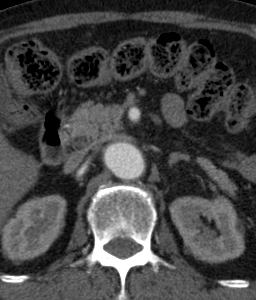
CT angiography of the aorta, axial slice.
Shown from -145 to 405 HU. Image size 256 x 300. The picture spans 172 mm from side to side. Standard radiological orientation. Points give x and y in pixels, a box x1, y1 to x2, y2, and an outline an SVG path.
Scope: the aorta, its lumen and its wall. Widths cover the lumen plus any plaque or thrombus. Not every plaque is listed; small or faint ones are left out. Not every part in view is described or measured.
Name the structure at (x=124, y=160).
Patent lumen of the aorta.
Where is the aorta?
x1=105 y1=143 x2=143 y2=178.
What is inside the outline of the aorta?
Patent lumen: near 260 HU.
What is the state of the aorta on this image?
No aneurysm, dissection or stenosis.
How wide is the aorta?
About 22 mm wide, cut at a slant.